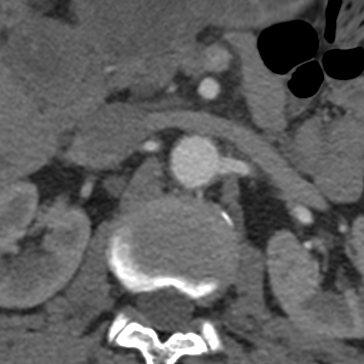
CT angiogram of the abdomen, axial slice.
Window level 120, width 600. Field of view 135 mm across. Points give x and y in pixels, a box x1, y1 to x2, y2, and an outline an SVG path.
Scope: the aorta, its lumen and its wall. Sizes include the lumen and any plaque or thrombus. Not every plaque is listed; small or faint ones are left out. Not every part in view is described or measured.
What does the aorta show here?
Abdominal aorta x1=172 y1=138 x2=222 y2=186: not aneurysmal, dissected or narrowed, 18 x 18 mm.